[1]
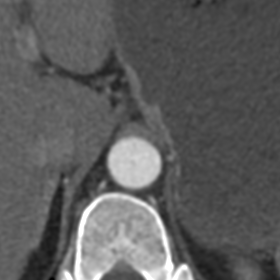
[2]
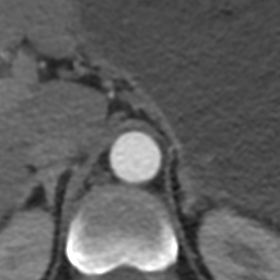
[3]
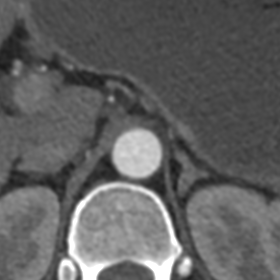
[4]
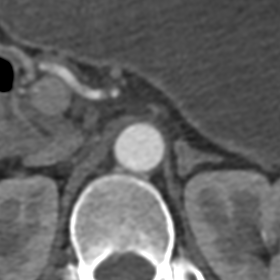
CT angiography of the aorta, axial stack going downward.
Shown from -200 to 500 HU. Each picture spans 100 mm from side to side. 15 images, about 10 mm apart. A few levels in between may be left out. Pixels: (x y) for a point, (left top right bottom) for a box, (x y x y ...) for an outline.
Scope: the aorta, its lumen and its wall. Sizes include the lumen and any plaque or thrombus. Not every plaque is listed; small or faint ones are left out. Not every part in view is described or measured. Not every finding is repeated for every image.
Image 2. Aorta (112 132 160 180): normal, about 18 mm across.
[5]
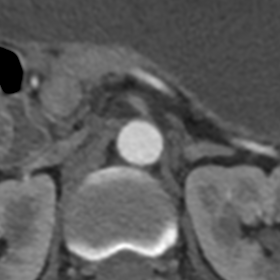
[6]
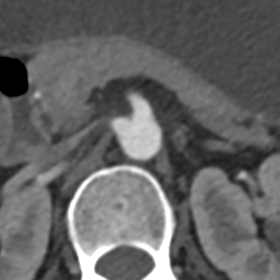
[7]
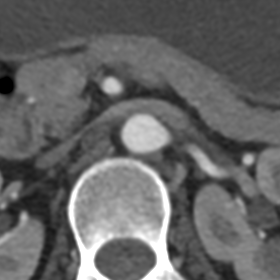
Image 7. Abdominal aorta (123 114 167 152): normal, 16 x 14 mm.
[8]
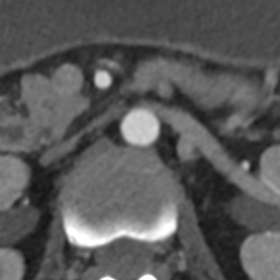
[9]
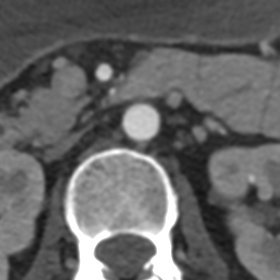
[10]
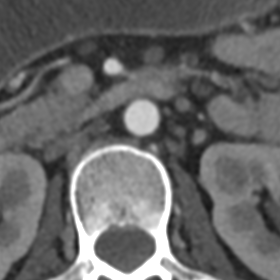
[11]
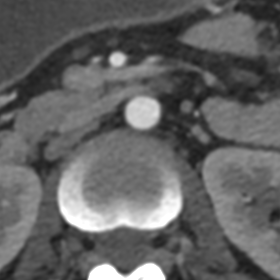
Image 11. Abdominal aorta (127 97 160 128): normal, measuring 13 by 11 mm.
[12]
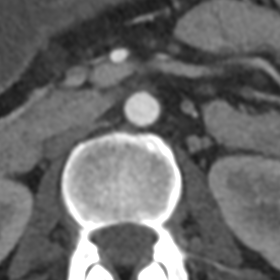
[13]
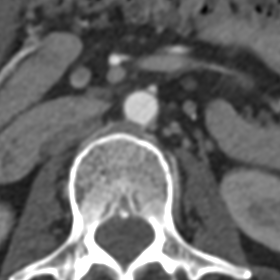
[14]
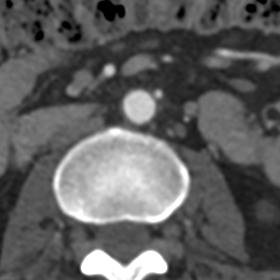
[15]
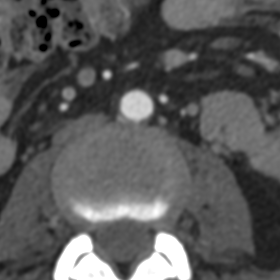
Image 13. Abdominal aorta (125 91 156 124): normal, about 12 mm across.
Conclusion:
Normal aorta on these images.